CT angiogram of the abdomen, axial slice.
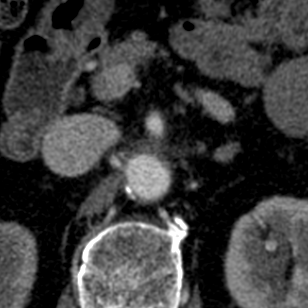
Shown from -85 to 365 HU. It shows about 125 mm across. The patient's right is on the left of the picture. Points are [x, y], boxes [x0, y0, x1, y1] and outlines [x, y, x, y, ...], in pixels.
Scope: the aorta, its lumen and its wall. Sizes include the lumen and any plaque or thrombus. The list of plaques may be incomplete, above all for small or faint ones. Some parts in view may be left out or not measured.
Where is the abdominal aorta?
Outline [140, 155, 152, 157, 167, 172, 167, 186, 157, 196, 141, 196, 127, 190, 129, 162].
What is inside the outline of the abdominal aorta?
Patent lumen: about 220 HU. Calcified plaque: [128, 189], along the right posterior wall.
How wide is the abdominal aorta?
About 17 mm across.
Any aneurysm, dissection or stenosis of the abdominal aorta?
Not aneurysmal, dissected or narrowed.